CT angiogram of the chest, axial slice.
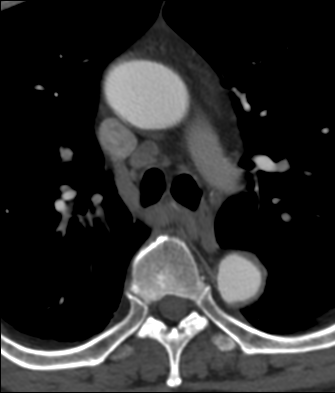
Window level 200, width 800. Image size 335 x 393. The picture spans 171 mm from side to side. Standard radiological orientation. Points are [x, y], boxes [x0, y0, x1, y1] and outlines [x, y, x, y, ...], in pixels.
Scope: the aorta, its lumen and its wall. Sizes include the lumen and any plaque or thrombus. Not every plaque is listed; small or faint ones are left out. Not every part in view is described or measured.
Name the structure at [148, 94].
Lumen of the ascending aorta.
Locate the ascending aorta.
[106, 62, 186, 126].
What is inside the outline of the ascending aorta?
Lumen: about 340 HU.
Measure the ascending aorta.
About 33 mm wide, cut at a slant.
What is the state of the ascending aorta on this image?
No aneurysm, dissection or stenosis.
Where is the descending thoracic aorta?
[219, 253, 262, 303].
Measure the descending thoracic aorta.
27 x 22 mm.
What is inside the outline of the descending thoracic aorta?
Lumen: [238, 279]. Non-calcified wall material: outline [259, 284, 262, 286, 257, 296, 250, 302, 243, 303, 242, 300, 255, 293], along the left posterior wall; outline [240, 253, 247, 253, 256, 258, 261, 270, 259, 271, 249, 261, 239, 256], along the left anterior wall.
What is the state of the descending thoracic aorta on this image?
Single lumen, without aneurysm or stenosis.